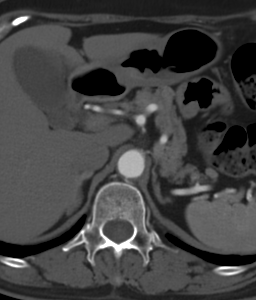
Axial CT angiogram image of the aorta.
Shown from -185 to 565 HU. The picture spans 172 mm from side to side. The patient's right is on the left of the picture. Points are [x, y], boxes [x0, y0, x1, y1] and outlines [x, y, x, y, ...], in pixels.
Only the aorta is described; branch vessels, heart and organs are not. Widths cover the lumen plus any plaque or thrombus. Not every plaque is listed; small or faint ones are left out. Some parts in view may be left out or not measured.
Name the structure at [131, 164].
Contrast-filled lumen of the aorta.
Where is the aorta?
[118, 150, 144, 177].
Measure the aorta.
Diameter about 19 mm.
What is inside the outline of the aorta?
Contrast-filled lumen: about 340 HU.
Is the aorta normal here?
No aneurysm, dissection or stenosis.